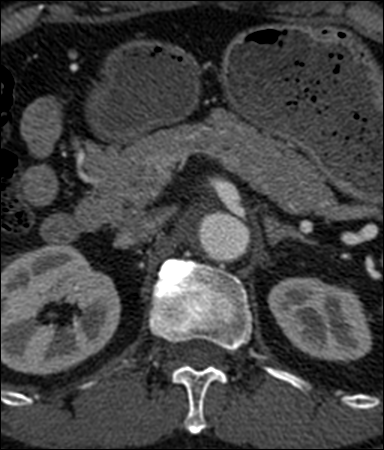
CT angiography of the aorta, axial slice.
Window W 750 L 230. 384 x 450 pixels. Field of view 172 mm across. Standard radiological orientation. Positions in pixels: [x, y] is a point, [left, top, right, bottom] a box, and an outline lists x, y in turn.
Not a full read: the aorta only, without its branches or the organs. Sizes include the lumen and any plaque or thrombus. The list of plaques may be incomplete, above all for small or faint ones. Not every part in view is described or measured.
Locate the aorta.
[201, 206, 248, 258].
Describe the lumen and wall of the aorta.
Patent lumen: about 320 HU.
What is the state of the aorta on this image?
Not aneurysmal, dissected or narrowed.
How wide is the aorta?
About 22 mm across.